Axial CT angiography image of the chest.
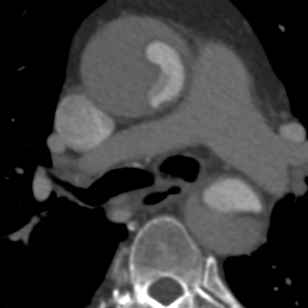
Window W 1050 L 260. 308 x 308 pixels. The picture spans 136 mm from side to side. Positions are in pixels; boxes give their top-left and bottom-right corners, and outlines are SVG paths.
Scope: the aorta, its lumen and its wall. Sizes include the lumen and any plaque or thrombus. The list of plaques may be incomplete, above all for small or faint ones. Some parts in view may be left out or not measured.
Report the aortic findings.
Ascending aorta outline M128 18L152 19L164 24L183 42L187 49V56L183 61L185 85L171 102L161 108H154L137 116H107L89 99L83 75L84 53L115 21Z: dissected, with a true and a false lumen, 48 x 43 mm. True lumen: outline M157 35L179 46L185 81L175 98L161 108L151 109L145 101L146 93L159 83L160 76L153 64L143 62L145 58L140 53L145 50L142 44Z, on the left side, about 370 HU. False lumen: (x=105, y=75), along the right wall, near 140 HU.
Descending aorta outline M223 174H241L252 179L264 191L269 202V220L264 231L241 251L218 252L209 248L186 225V202L189 197Z: dissection, diameter about 36 mm. True lumen: (x=227, y=197), on the anterior side, near 370 HU. False lumen: (x=225, y=234), along the posterior wall, near 150 HU. Non-calcified wall material: outline M262 211H265V215L260 220L238 217L240 212L258 214Z, on the left side; outline M242 176L252 179L264 191L265 202L260 200L259 193L249 183L242 180Z, on the left anterior side.
The ascending aorta is involved: Stanford type A.